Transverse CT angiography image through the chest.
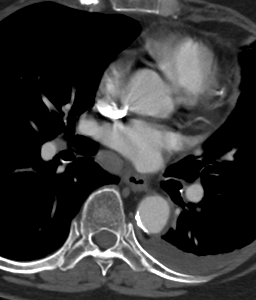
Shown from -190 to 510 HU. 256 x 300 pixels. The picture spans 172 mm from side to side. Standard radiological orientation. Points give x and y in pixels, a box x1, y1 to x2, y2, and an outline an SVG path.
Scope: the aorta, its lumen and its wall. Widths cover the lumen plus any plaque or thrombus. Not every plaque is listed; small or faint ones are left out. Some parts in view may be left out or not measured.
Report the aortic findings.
Proximal ascending aorta x1=124 y1=69 x2=174 y2=116: not aneurysmal, dissected or narrowed, about 30 mm wide, cut at a slant.
Descending aorta x1=135 y1=196 x2=172 y2=234: single lumen, without aneurysm or stenosis, measuring 27 by 26 mm. Lumen: outline M149 196H158L164 199L169 208L166 223L157 233H151L142 223L139 211L140 202Z. Non-calcified wall material: (x=169, y=223), on the left side. Calcified plaque: (x=137, y=217), on the right posterior side.